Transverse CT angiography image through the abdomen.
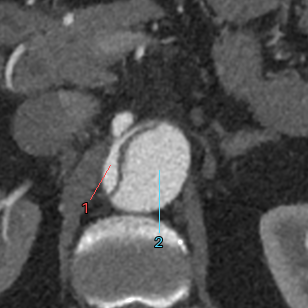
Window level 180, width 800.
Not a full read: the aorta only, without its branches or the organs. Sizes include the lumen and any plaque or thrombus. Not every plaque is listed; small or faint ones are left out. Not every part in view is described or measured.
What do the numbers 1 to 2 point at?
1. True lumen of the abdominal aorta.
2. False lumen of the abdominal aorta.
Dissection of the abdominal aorta.